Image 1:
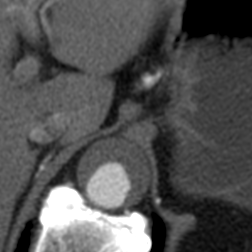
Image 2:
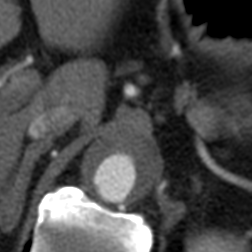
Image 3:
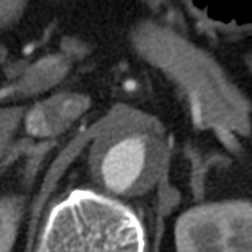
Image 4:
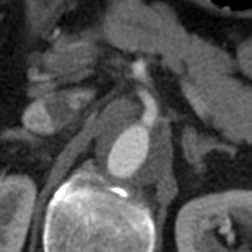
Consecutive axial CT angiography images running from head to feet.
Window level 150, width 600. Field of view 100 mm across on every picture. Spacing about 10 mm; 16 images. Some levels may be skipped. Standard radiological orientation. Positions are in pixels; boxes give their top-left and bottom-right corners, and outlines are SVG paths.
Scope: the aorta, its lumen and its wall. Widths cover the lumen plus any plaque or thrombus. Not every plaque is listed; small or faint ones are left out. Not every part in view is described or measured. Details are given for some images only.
Image 2. Aorta x1=82 y1=132 x2=154 y2=205: non-enhancing thickening of the wall that narrows the lumen, diameter about 30 mm. Patent lumen: (x=115, y=177), on the right posterior side, taking 35% of the vessel's area. Wall thickening: (x=126, y=145), nearly circumferential.
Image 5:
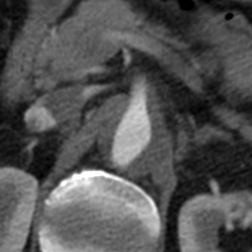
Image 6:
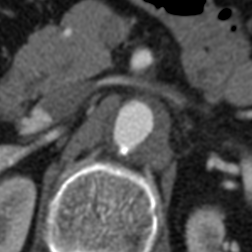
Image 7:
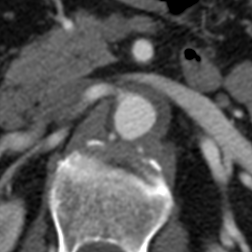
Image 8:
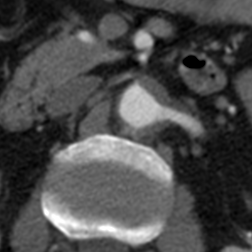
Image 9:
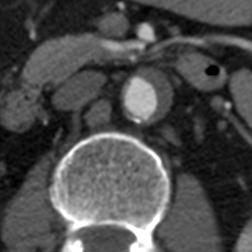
Image 6. Abdominal aorta x1=106 y1=96 x2=171 y2=158: non-enhancing wall thickening beside a narrowed lumen, measuring 28 by 23 mm. Patent lumen: (x=134, y=123), 40% of the cross-section. Wall thickening: (x=112, y=144), on the right side; (x=159, y=132), along the left wall. Wall calcification: (x=124, y=150), along the right posterior wall.
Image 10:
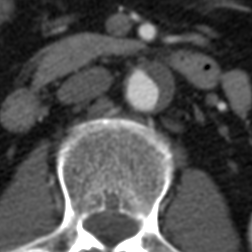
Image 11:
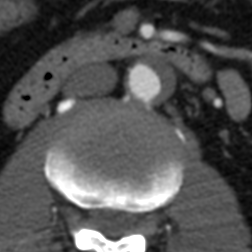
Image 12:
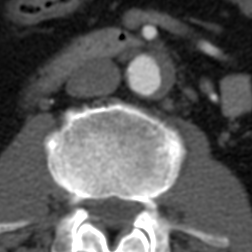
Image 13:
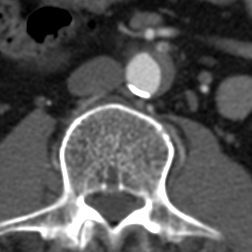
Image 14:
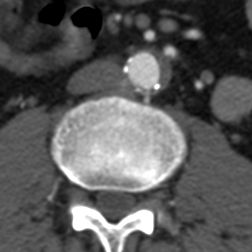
Image 13. Abdominal aorta x1=124 y1=49 x2=174 y2=97: non-enhancing wall thickening beside the lumen, 20 x 19 mm. Patent lumen: (x=144, y=73), taking 50% of the vessel's area. Wall thickening: (x=166, y=71), along the left wall. Wall calcification: (x=138, y=92), on the right posterior side.
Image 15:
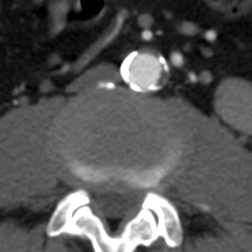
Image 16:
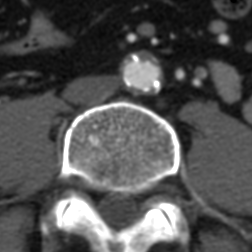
Image 15. Abdominal aorta x1=121 y1=47 x2=169 y2=90: non-enhancing thickening of the wall, diameter about 18 mm. Patent lumen: (x=147, y=70), taking 50% of the vessel's area. Wall thickening: (x=148, y=50), on the anterior side; (x=163, y=78), on the left posterior side. Wall calcification: (x=124, y=68), along the right wall; (x=162, y=60), along the left wall.
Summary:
Non-enhancing wall thickening of the aorta, seen from images 1 to 16. Aortic wall calcification.